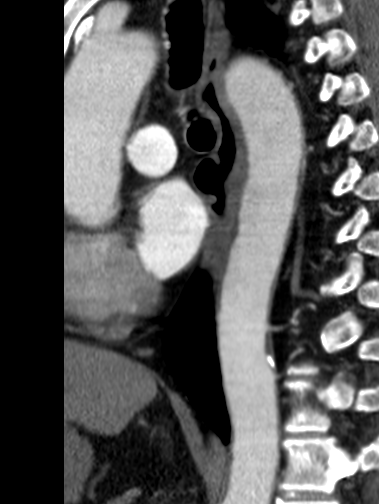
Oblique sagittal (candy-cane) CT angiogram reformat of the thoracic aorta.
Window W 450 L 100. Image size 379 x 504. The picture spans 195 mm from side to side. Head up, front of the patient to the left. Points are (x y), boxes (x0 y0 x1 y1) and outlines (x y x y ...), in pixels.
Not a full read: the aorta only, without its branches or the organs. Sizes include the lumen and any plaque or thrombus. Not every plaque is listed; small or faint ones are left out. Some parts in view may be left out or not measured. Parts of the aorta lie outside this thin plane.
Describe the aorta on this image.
Aorta from the ascending part to the arch (64 28 156 221): mildly dilated in the arch, up to about 38 mm wide on this picture.
Aorta from the descending thoracic part to the diaphragm outline (241 59 261 63 280 76 295 103 302 136 292 211 268 289 268 328 263 341 263 349 275 365 271 371 278 436 268 503 223 503 230 485 235 428 224 385 219 312 250 176 247 140 227 96 225 76): single lumen, without dissection or stenosis; this cut does not show the true width, up to about 29 mm wide on this picture. Calcified plaque: (270 360).